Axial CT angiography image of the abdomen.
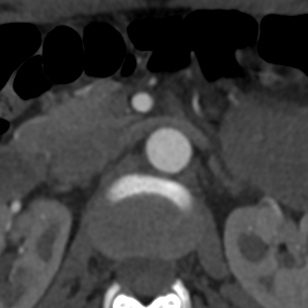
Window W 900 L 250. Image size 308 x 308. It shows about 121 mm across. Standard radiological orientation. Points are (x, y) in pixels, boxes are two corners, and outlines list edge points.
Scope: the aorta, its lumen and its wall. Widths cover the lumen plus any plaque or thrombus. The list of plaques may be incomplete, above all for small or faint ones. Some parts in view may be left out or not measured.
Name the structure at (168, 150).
Patent lumen of the abdominal aorta.
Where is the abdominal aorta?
(147, 128)-(191, 171).
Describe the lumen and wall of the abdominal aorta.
Patent lumen: near 390 HU.
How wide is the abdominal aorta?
Measuring 18 by 17 mm.
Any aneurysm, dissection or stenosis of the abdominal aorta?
Normal.